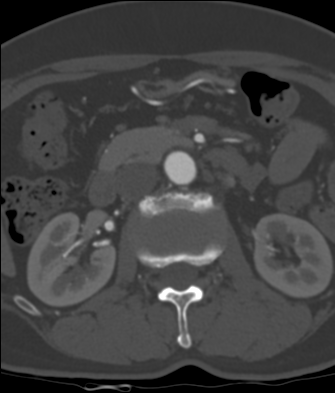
Axial CT angiography image of the abdomen.
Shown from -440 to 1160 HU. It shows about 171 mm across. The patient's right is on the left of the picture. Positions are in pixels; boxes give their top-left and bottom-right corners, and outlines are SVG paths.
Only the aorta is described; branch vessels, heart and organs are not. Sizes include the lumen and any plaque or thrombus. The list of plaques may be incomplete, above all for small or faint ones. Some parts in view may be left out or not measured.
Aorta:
Abdominal aorta outline M174 151H183L194 161L195 176L187 184H176L165 172L166 156Z: single lumen, without aneurysm or stenosis, 18 x 16 mm.
Summary:
No aneurysm, dissection or stenosis here.